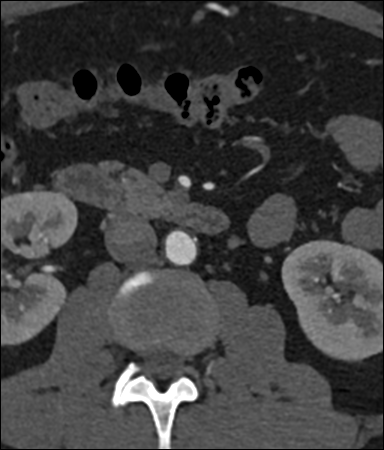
CT angiogram of the abdomen, axial slice.
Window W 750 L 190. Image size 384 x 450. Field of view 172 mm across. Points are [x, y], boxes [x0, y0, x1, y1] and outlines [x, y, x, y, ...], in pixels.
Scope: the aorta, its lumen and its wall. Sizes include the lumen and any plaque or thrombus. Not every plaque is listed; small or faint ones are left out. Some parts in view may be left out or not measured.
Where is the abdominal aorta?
[167, 230, 197, 263].
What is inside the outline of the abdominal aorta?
Lumen: about 340 HU.
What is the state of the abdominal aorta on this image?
No aneurysm, dissection or stenosis.
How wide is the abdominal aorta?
About 15 mm across.